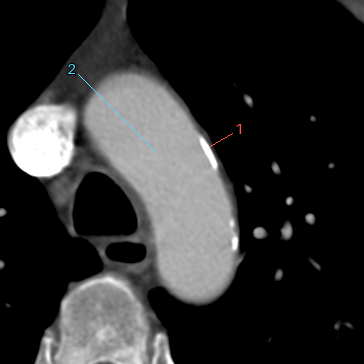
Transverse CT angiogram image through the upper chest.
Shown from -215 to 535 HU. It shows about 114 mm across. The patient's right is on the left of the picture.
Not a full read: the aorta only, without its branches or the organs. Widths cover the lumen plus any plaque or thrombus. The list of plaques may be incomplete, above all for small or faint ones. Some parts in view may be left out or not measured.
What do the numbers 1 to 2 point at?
1. Wall calcification in the aortic arch.
2. Patent lumen of the aortic arch.
No aneurysm, dissection or stenosis here. Atherosclerosis, with calcified and non-calcified wall material.